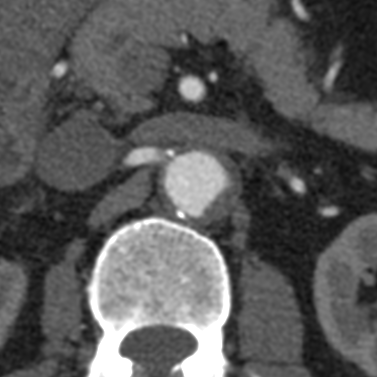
Transverse CT angiogram image through the abdomen.
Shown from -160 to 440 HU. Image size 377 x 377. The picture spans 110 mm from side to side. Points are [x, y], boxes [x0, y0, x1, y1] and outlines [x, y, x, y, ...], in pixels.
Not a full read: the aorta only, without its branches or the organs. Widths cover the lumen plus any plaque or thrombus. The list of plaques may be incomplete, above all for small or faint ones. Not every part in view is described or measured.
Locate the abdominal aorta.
[162, 151, 235, 221].
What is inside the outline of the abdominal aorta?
Contrast-filled lumen: outline [192, 151, 213, 158, 225, 177, 221, 191, 197, 217, 176, 208, 164, 186, 169, 163], 65% of the cross-section. Wall thickening: outline [224, 162, 235, 175, 235, 197, 220, 217, 199, 221, 203, 209, 226, 184, 221, 165], on the left posterior side. Calcified plaque: [180, 214], along the right posterior wall.
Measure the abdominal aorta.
23 x 21 mm.
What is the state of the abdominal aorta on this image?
Non-enhancing thickening of the wall.